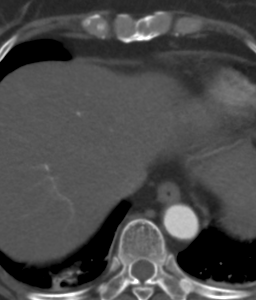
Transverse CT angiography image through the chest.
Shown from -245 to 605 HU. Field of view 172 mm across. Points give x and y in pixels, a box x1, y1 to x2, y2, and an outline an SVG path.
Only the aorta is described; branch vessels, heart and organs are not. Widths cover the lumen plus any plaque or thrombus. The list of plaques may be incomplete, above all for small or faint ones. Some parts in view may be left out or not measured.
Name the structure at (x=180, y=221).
Contrast-filled lumen of the descending aorta.
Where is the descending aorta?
Outline M174 205H181L189 208L196 217L197 229L191 237L180 238L167 230L164 224V217L166 211Z.
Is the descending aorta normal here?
Single lumen, without aneurysm or stenosis.
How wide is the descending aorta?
25 x 21 mm.
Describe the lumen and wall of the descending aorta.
Contrast-filled lumen: about 390 HU.